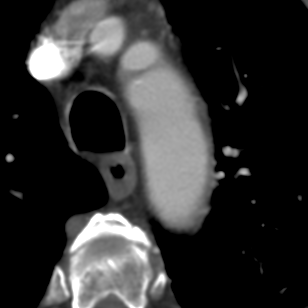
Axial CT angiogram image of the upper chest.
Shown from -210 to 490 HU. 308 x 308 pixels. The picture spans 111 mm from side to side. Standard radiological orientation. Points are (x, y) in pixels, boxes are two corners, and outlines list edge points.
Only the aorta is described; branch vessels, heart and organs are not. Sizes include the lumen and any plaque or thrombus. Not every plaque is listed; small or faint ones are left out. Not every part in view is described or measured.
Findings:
Aortic arch outline (157, 70) (169, 72) (178, 81) (204, 146) (204, 180) (193, 204) (178, 215) (168, 215) (157, 204) (144, 154) (144, 137) (155, 113) (142, 106) (138, 80): single lumen, without aneurysm or stenosis, cut lengthwise, about 21 mm wide. Lumen: near 240 HU.
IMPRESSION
No aneurysm, dissection or stenosis here.